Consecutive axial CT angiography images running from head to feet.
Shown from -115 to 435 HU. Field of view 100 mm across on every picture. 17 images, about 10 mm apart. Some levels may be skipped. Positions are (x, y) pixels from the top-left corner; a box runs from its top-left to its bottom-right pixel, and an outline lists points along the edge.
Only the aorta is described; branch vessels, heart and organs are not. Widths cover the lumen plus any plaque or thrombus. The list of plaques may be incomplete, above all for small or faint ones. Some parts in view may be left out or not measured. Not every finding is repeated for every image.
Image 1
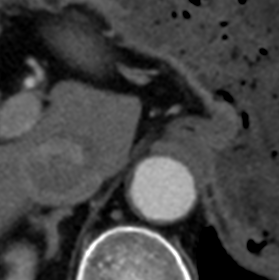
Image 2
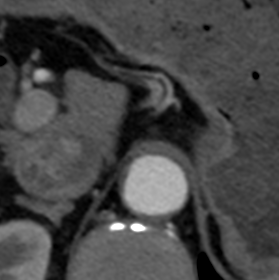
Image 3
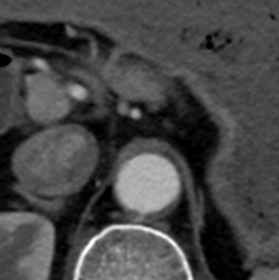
Image 3. Aorta outline (142, 154) (154, 154) (175, 169) (175, 205) (165, 215) (148, 215) (127, 207) (118, 194) (118, 175) (122, 167): not aneurysmal, dissected or narrowed, about 22 mm across. Non-calcified wall material: (166, 209), on the left posterior side.
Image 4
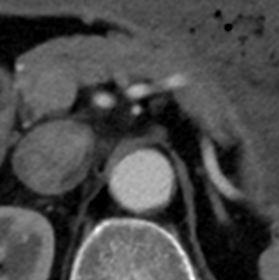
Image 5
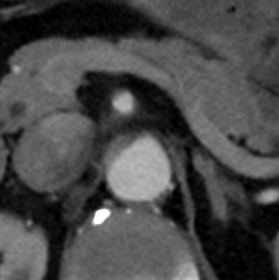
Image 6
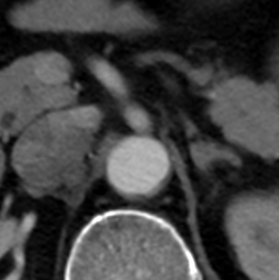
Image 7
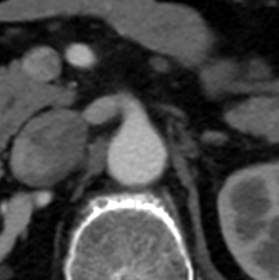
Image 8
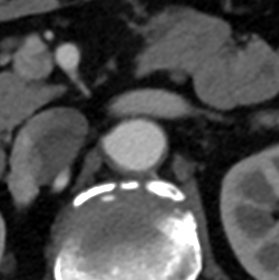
Image 8. Abdominal aorta outline (132, 120) (150, 122) (164, 138) (164, 147) (158, 158) (144, 170) (118, 164) (110, 156) (107, 145) (107, 137) (118, 126): no aneurysm, dissection or stenosis, measuring 20 by 18 mm.
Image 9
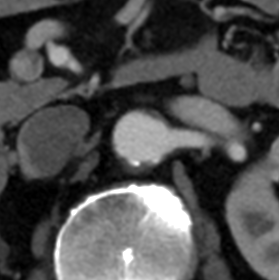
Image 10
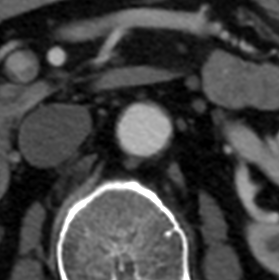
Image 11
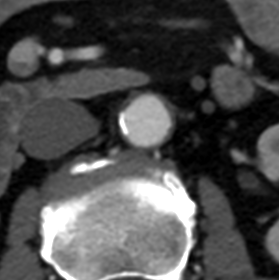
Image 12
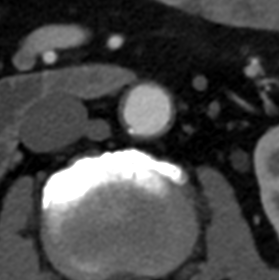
Image 11. Abdominal aorta outline (133, 94) (163, 98) (173, 108) (175, 132) (154, 144) (137, 146) (120, 125) (125, 104): not aneurysmal, dissected or narrowed, about 19 mm across. Lumen: (146, 121). Non-calcified wall material: (169, 110), on the left side; (171, 131), on the left posterior side. Calcified plaque: (122, 123), on the right side.
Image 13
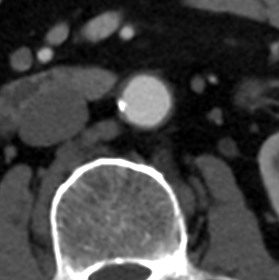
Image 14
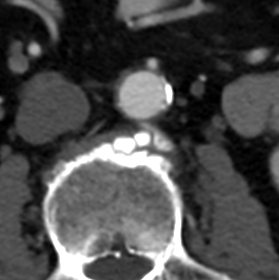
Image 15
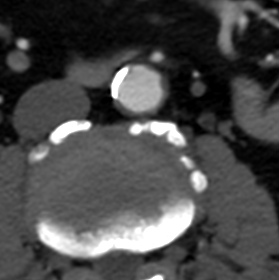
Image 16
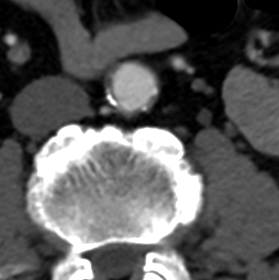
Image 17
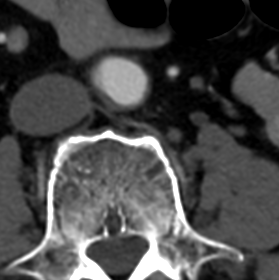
Image 15. Abdominal aorta outline (139, 64) (148, 64) (165, 77) (167, 95) (154, 112) (146, 116) (130, 116) (114, 106) (110, 84) (120, 68): not aneurysmal, dissected or narrowed, measuring 21 by 19 mm. Lumen: (140, 90). Non-calcified wall material: (119, 106), on the right posterior side; (163, 83), on the left side. Calcified plaque: (120, 75), on the right anterior side.
Impression:
No aneurysm, dissection or stenosis on these images. Atherosclerosis, with calcified plaque and non-calcified plaque or thrombus.